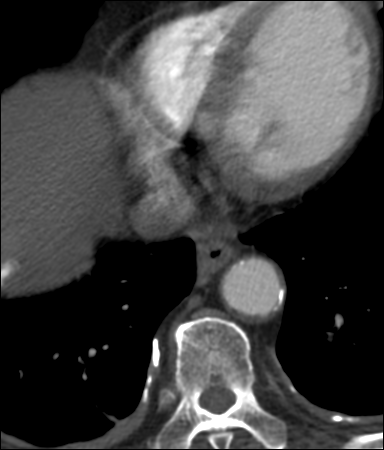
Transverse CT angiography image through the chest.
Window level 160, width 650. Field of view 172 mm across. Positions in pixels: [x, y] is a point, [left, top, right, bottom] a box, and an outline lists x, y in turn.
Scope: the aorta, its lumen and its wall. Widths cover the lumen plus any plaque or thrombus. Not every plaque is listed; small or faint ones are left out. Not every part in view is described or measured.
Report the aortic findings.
Descending aorta: [219, 260, 284, 321]
- finding: single lumen, without aneurysm or stenosis
- size: 29 x 28 mm
- contrast-filled lumen: outline [249, 260, 268, 263, 278, 281, 278, 301, 275, 302, 275, 308, 266, 314, 244, 312, 231, 306, 225, 299, 225, 276, 232, 266]
- non-calcified plaque or thrombus: outline [219, 292, 224, 294, 224, 299, 232, 308, 245, 314, 260, 314, 263, 320, 237, 320, 221, 304], along the right posterior wall, near 30 HU
- wall calcification: [280, 296], along the left wall